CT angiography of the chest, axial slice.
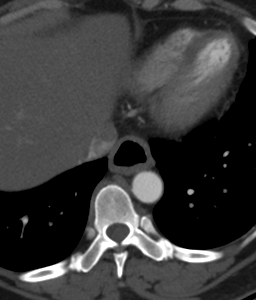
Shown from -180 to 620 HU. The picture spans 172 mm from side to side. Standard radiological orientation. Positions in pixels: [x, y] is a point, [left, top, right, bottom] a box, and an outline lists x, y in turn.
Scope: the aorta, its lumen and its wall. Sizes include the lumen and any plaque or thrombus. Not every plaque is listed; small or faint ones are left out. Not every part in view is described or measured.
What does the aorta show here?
Descending aorta: [133, 172, 161, 201]
- finding: unremarkable
- size: diameter about 20 mm
- contrast-filled lumen: about 370 HU